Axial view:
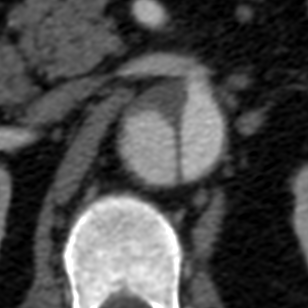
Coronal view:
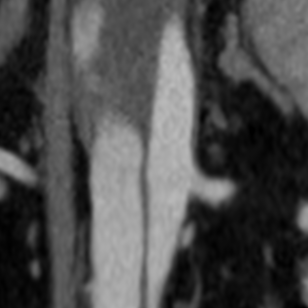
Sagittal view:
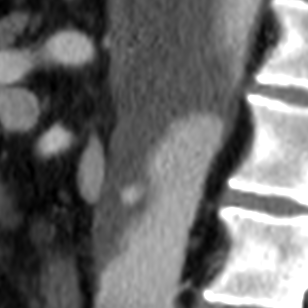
Enlarged CT angiogram views of one spot on the aorta in three planes.
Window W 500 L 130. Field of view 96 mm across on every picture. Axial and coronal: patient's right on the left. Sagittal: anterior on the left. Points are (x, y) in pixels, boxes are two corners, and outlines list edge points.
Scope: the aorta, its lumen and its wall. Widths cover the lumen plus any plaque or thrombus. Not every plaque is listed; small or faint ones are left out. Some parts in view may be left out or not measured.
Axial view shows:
Abdominal aorta (119, 89)-(224, 186): dissected, with a true and a false lumen, measuring 34 by 30 mm. True lumen: outline (189, 91) (217, 108) (224, 127) (217, 158) (202, 173) (187, 179) (180, 165) (180, 132), on the left side, about 220 HU. False lumen: outline (140, 112) (160, 114) (174, 132) (172, 147) (176, 151) (176, 165) (171, 182) (148, 182) (130, 166) (132, 155) (122, 152) (128, 134) (126, 123), on the right posterior side, about 190 HU. Non-calcified plaque or thrombus: outline (156, 89) (187, 92) (178, 134) (181, 137) (178, 160) (173, 147) (177, 134) (160, 113) (139, 111) (137, 116) (128, 113) (144, 95), along the anterior wall; (179, 179), on the posterior side.
IMPRESSION
Dissection of the abdominal aorta.